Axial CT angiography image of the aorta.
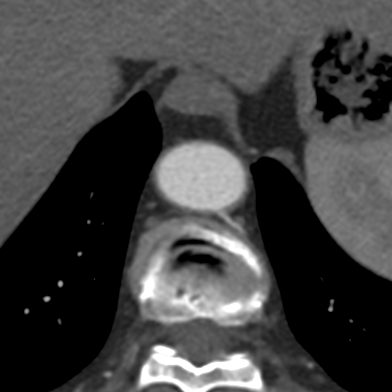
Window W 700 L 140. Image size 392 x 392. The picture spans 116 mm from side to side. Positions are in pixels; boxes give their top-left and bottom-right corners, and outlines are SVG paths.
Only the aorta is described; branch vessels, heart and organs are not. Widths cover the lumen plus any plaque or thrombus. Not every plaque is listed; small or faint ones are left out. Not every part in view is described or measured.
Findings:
Aorta outline M182 146H215L225 151L241 169L239 195L218 209H202L170 197L161 186V163Z: single lumen, without aneurysm or stenosis, short axis about 19 mm (oblique cut).
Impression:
No aneurysm, dissection or stenosis here.